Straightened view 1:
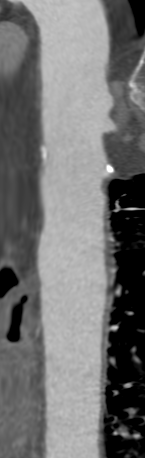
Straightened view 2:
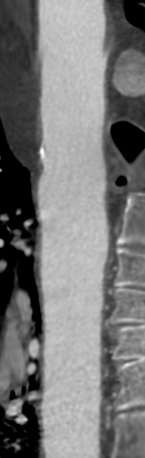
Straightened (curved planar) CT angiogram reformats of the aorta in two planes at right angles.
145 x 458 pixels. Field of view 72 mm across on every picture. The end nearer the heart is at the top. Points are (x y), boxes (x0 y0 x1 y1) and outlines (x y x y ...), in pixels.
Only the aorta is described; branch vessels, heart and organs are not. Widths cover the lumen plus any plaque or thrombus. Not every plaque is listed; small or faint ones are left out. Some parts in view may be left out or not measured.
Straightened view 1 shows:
Aorta from the ascending part to the descending thoracic part (31 0 114 457): wider than usual in the descending part, up to about 33 mm wide on this picture. Calcified plaque: (44 154); (110 169).
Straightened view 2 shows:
Aorta from the ascending part to the descending thoracic part (38 0 107 457): mildly dilated in the descending part, greatest width here about 32 mm. Calcified plaque: (42 151).
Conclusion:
Mild dilatation of the descending aorta. Atherosclerosis, with calcified plaque.